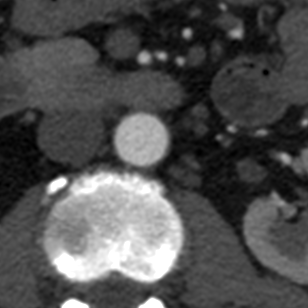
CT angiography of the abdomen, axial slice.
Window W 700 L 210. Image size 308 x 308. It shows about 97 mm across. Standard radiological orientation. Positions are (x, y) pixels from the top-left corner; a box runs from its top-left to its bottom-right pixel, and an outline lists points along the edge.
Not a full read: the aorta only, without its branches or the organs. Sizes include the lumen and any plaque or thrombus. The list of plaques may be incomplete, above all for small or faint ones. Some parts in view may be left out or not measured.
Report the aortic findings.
Abdominal aorta (118, 116)-(164, 164): not aneurysmal, dissected or narrowed, diameter about 15 mm.